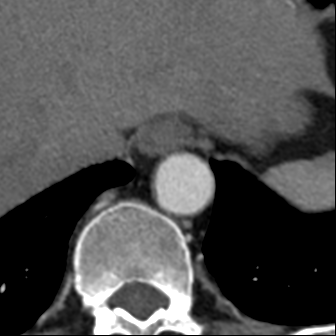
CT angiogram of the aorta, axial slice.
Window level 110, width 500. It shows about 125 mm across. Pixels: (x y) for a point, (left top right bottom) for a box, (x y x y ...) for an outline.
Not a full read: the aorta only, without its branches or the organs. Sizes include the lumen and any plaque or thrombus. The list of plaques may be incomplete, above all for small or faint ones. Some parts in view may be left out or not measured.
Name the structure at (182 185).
Patent lumen of the aorta.
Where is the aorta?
(149 153 215 218).
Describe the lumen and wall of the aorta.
Patent lumen: outline (176 157 191 158 208 173 211 182 209 197 195 211 175 211 166 208 157 199 155 176 158 168), about 230 HU. Non-calcified wall material: outline (165 208 175 212 193 212 194 215 176 218 164 213), on the posterior side.
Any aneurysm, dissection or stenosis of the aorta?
Single lumen, without aneurysm or stenosis.
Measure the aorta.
25 x 24 mm.